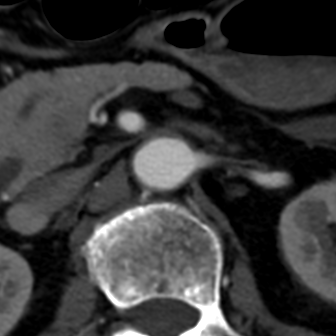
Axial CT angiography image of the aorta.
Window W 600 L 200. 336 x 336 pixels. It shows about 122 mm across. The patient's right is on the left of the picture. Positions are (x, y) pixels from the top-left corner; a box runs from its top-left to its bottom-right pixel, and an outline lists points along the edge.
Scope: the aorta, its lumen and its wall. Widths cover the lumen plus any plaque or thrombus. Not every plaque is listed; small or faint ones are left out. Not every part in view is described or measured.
FINDINGS
Aorta (131, 132)-(200, 192): not aneurysmal, dissected or narrowed, diameter about 23 mm.
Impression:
No aneurysm, dissection or stenosis here.